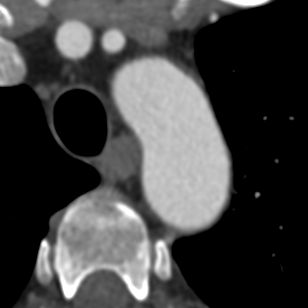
Axial CT angiography image of the upper chest.
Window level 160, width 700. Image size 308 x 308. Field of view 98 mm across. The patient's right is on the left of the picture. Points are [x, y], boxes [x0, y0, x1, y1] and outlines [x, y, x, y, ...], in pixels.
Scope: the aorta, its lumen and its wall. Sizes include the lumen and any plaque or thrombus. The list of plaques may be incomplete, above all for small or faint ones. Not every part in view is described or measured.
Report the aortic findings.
[{"segment": "aortic arch", "location": "[115, 58, 227, 227]", "finding": "single lumen, without aneurysm or stenosis", "size": "seen along its length, about 26 mm in width"}]